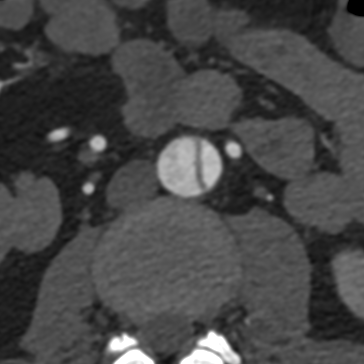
Transverse CT angiogram image through the abdomen.
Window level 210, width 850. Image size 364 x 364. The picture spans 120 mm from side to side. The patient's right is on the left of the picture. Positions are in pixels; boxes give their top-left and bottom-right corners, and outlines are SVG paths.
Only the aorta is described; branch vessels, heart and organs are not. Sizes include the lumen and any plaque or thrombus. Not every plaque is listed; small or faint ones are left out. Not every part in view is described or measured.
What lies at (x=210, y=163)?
True lumen of the abdominal aorta.
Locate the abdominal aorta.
x1=157 y1=138 x2=221 y2=195.
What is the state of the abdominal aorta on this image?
Dissection, with two lumens.
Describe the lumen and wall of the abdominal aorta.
True lumen: outline M199 140H207L217 150L221 161V173L211 187L200 173Z, along the left wall, about 400 HU. False lumen: outline M180 138L197 141L195 169L202 188L197 195L173 193L157 175L161 152Z, on the right side, about 350 HU.
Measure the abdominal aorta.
Diameter about 20 mm.